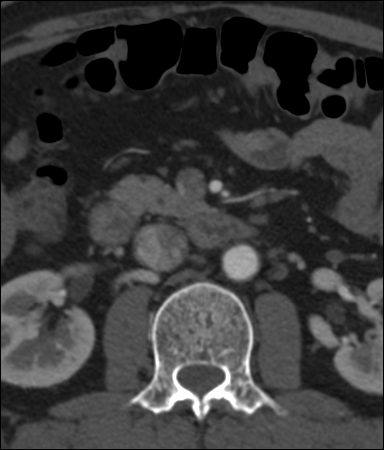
CT angiography of the abdomen, axial slice.
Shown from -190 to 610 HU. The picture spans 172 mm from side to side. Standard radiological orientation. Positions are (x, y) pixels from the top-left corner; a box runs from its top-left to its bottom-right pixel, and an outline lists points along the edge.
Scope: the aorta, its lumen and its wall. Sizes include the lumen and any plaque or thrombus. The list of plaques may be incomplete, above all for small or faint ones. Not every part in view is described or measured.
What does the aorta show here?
[{"segment": "abdominal aorta", "location": "(224, 246)-(255, 278)", "finding": "not aneurysmal, dissected or narrowed", "size": "measuring 15 by 14 mm"}]